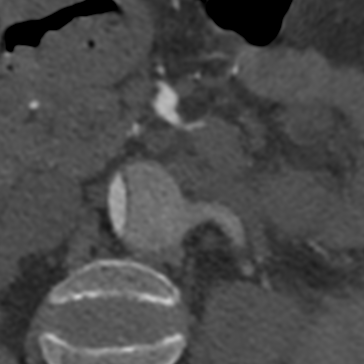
Transverse CT angiogram image through the abdomen.
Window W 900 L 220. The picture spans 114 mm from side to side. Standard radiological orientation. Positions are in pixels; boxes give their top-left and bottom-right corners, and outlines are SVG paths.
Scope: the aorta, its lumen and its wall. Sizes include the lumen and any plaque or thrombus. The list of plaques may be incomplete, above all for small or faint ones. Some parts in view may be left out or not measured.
Aorta:
Abdominal aorta outline M133 165L159 167L174 182L191 210L189 226L174 243L137 247L113 229L109 184L118 171Z: dissection, with two lumens, about 24 mm wide, cut at a slant. True lumen: (x=118, y=205), on the right side. False lumen: outline M133 165H144L146 175L152 174L150 167H159L177 187L185 210L191 213L189 226L173 243L168 244L155 234L147 240L148 247L133 243L137 223L130 199L133 191L128 186V168Z, on the left side, near 170 HU.
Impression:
Dissection of the abdominal aorta.